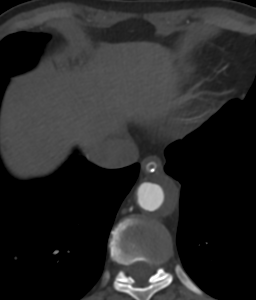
Transverse CT angiography image through the chest.
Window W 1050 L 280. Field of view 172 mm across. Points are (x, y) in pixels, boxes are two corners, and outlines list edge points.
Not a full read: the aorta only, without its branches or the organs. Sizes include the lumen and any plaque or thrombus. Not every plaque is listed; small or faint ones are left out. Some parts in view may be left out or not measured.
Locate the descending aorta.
(137, 174)-(178, 214).
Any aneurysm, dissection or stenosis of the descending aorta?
Dissection, with two lumens.
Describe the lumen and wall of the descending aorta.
True lumen: (150, 196), on the right side. False lumen: (170, 191), along the left wall, about 50 HU.
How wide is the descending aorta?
Diameter about 28 mm.